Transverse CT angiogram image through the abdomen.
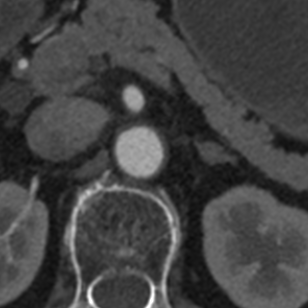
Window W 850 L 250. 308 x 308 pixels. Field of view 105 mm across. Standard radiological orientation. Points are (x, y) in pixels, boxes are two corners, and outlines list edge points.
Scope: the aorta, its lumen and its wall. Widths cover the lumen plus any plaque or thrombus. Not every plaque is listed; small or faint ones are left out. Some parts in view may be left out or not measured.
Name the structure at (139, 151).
Contrast-filled lumen of the abdominal aorta.
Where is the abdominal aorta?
Outline (137, 128) (151, 132) (161, 148) (157, 166) (147, 174) (132, 174) (117, 155) (121, 136).
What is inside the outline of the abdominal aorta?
Contrast-filled lumen: near 360 HU.
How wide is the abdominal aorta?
Measuring 16 by 15 mm.
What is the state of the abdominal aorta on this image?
Single lumen, without aneurysm or stenosis.